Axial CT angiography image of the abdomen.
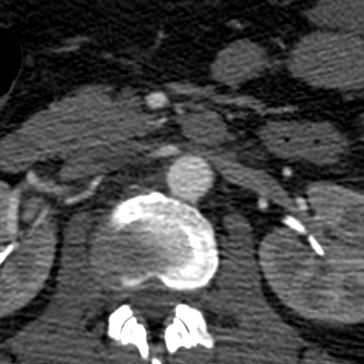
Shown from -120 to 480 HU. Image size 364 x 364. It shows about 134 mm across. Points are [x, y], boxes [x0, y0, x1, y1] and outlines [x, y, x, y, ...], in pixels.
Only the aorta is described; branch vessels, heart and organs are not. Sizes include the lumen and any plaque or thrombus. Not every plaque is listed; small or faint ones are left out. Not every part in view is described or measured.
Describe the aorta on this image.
Abdominal aorta: outline [185, 155, 199, 157, 211, 172, 211, 184, 196, 200, 178, 200, 168, 185, 170, 168]
- finding: single lumen, without aneurysm or stenosis
- size: about 16 mm across